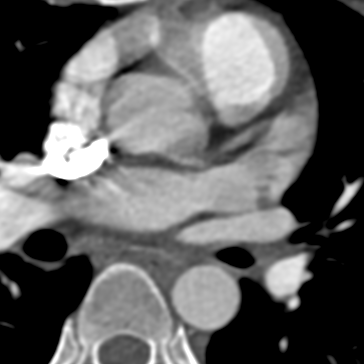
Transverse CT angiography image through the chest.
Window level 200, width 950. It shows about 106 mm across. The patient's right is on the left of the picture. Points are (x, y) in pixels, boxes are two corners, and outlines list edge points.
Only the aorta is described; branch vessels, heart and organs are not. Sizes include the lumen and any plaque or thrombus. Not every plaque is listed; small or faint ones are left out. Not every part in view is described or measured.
Findings:
Ascending aorta (110, 76)-(198, 152): unremarkable, measuring 26 by 22 mm. Contrast-filled lumen: about 360 HU.
Descending aorta (174, 266)-(237, 329): normal, about 19 mm across.
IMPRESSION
Normal aorta here.